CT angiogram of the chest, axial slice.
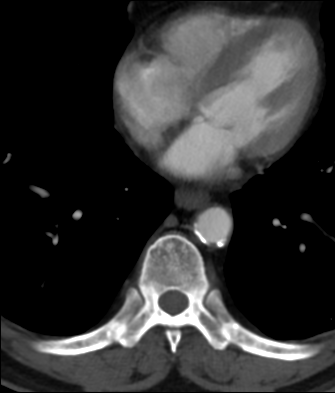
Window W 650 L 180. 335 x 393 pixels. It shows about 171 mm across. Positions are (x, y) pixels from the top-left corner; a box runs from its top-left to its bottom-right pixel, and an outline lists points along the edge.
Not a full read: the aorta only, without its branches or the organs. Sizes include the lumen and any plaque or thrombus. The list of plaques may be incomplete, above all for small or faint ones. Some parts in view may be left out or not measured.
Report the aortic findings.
Descending aorta (193, 204)-(232, 245): no aneurysm, dissection or stenosis, about 21 mm across. Patent lumen: (214, 223), near 270 HU. Non-calcified plaque or thrombus: (201, 211), on the right anterior side, about 20 HU. Wall calcification: (203, 240), along the right posterior wall; (220, 244), on the left posterior side.